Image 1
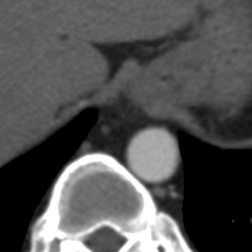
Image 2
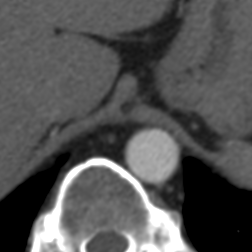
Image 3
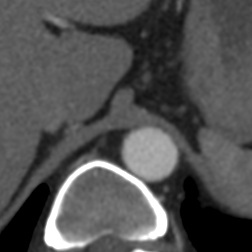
Consecutive axial CT angiography images running from head to feet.
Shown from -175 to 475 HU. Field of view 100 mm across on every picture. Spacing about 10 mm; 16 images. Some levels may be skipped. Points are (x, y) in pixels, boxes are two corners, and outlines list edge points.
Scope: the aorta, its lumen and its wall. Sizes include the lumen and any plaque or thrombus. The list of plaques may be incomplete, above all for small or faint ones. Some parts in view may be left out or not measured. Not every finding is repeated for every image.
Image 2. Aorta (127, 130)-(176, 182): single lumen, without aneurysm or stenosis, measuring 21 by 20 mm.
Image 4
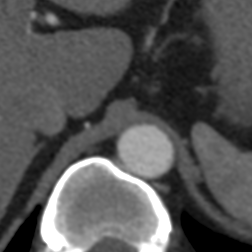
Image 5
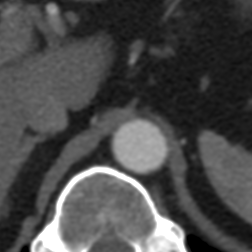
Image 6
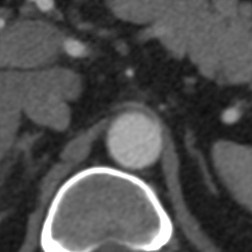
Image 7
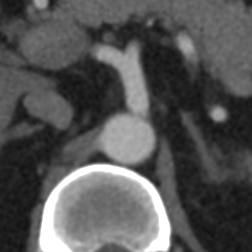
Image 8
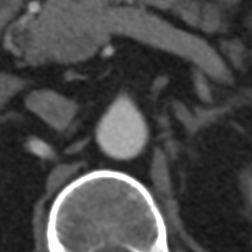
Image 5. Aorta (113, 120)-(166, 171): single lumen, without aneurysm or stenosis, about 21 mm across.
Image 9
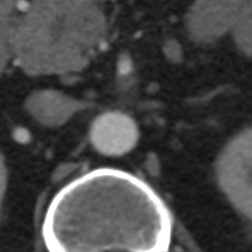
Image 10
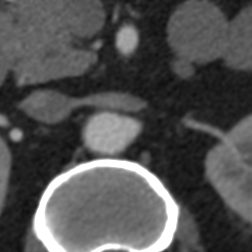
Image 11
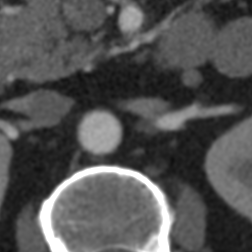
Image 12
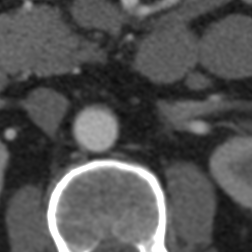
Image 11. Abdominal aorta (80, 112)-(119, 153): no aneurysm, dissection or stenosis, about 16 mm across.
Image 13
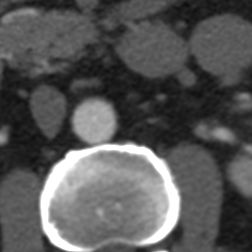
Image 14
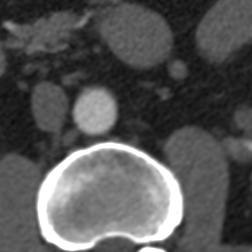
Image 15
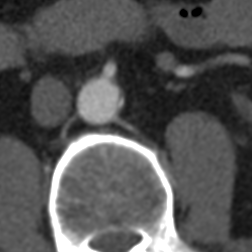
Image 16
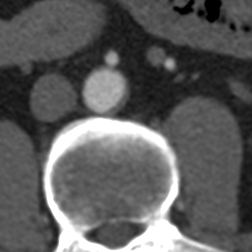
Image 13. Abdominal aorta (75, 102)-(114, 143): no aneurysm, dissection or stenosis, diameter about 17 mm.
Summary:
No aneurysm, dissection or stenosis on these images.